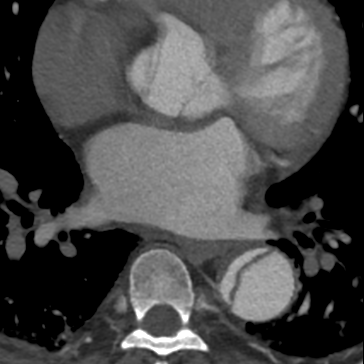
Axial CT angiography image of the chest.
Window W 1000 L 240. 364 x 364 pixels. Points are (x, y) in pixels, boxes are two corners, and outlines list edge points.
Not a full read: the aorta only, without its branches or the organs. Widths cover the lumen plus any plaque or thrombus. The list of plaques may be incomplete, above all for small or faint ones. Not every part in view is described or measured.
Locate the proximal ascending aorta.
(129, 29)-(228, 116).
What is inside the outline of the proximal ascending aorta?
True lumen: near 370 HU. False lumen: outline (156, 46) (160, 46) (160, 53) (153, 63) (148, 87) (137, 88) (130, 78) (132, 65) (144, 51) (155, 49), along the right wall, about 340 HU.
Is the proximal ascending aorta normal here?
Dissection, with two lumens.
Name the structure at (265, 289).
False lumen of the descending thoracic aorta.
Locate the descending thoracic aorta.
(217, 247)-(298, 321).
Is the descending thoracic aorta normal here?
Dissection.
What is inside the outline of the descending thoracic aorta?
True lumen: outline (254, 248) (265, 248) (265, 251) (257, 254) (233, 273) (235, 283) (228, 293) (230, 302) (227, 303) (217, 287) (229, 264) (236, 257), along the right anterior wall, near 390 HU. False lumen: (265, 289), about 370 HU.
The ascending aorta is involved: Stanford type A.